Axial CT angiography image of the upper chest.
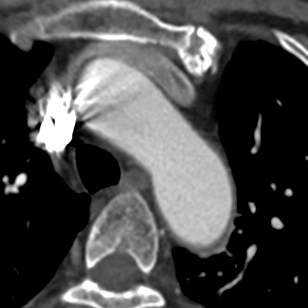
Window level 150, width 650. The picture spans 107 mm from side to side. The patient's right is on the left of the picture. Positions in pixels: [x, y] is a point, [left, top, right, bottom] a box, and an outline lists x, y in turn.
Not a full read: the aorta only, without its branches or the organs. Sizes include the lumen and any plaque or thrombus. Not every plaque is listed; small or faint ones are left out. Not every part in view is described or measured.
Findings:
Aortic arch outline [98, 55, 112, 55, 142, 72, 218, 156, 229, 178, 235, 215, 231, 232, 217, 246, 192, 250, 180, 244, 167, 229, 149, 172, 131, 154, 90, 129, 73, 110, 76, 85, 82, 71]: single lumen, without aneurysm or stenosis, cut lengthwise, about 26 mm wide. Contrast-filled lumen: near 310 HU.
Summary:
No aneurysm, dissection or stenosis here.